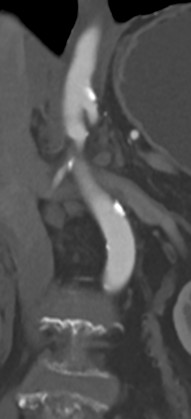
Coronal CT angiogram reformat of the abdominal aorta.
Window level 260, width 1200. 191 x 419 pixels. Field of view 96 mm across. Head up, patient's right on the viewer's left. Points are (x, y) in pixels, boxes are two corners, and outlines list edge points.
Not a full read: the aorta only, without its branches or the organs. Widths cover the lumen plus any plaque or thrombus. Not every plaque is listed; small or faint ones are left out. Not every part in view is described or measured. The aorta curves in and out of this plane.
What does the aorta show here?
Aorta from the descending thoracic part to the diaphragm outline (88, 31) (93, 31) (95, 34) (92, 56) (94, 60) (88, 76) (96, 96) (96, 105) (92, 109) (80, 108) (77, 120) (83, 129) (77, 135) (71, 135) (68, 132) (66, 115) (67, 82) (77, 56) (78, 44): no aneurysm, dissection or stenosis, only partly in this plane. Wall calcification: (92, 96).
Abdominal aorta outline (97, 195) (102, 195) (109, 201) (121, 205) (131, 232) (133, 243) (131, 270) (116, 288) (107, 288) (105, 268) (109, 259) (106, 248) (108, 240) (93, 205) (93, 199): no aneurysm, dissection or stenosis, greatest width here about 13 mm. Wall calcification: (108, 247); (119, 208).